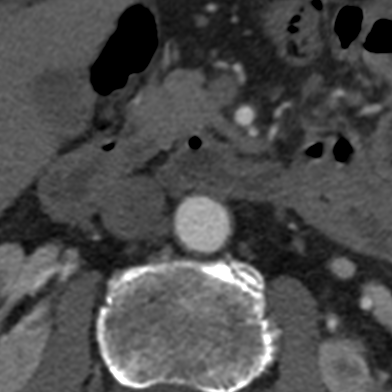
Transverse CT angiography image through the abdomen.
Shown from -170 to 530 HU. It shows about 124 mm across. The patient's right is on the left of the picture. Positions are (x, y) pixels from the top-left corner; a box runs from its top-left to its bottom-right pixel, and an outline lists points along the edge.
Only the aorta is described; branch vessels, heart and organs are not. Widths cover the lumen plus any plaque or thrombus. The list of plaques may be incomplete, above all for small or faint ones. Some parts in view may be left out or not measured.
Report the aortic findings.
[{"segment": "abdominal aorta", "location": "(177, 197)-(227, 249)", "finding": "no aneurysm, dissection or stenosis", "size": "diameter about 17 mm"}]